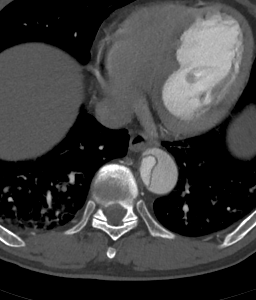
Axial CT angiogram image of the chest.
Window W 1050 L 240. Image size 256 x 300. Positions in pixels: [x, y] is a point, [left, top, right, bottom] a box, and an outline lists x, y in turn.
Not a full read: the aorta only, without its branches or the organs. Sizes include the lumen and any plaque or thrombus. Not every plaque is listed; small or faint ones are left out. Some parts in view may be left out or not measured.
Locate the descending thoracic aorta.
[139, 147, 177, 193].
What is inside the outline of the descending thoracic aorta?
True lumen: outline [146, 155, 150, 155, 153, 159, 155, 159, 154, 167, 150, 170, 151, 177, 148, 186, 144, 184, 139, 170, 141, 161], along the right wall. False lumen: [164, 177], near 330 HU.
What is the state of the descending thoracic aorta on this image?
Dissected, with a true and a false lumen.